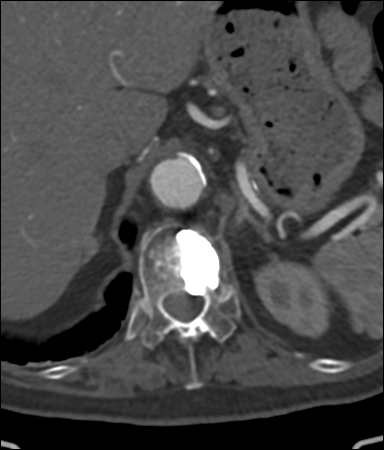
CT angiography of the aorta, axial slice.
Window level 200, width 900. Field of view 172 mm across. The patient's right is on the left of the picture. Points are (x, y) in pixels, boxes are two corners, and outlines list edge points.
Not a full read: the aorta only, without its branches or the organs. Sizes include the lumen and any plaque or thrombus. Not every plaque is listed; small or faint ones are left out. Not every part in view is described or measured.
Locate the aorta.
Outline (179, 153) (191, 155) (200, 164) (206, 185) (198, 191) (197, 197) (187, 204) (165, 203) (153, 188) (153, 173) (162, 162) (172, 161).
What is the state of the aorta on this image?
Not aneurysmal, dissected or narrowed.
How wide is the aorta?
Measuring 24 by 22 mm.
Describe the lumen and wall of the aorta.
Lumen: near 320 HU. Calcified plaque: (195, 163), along the left anterior wall.